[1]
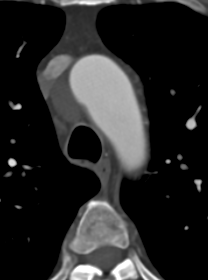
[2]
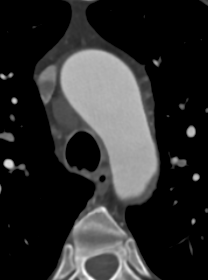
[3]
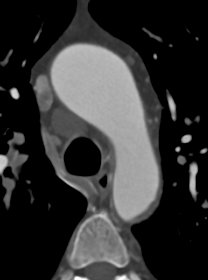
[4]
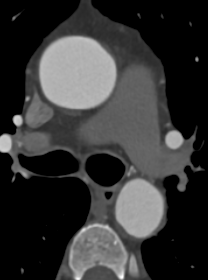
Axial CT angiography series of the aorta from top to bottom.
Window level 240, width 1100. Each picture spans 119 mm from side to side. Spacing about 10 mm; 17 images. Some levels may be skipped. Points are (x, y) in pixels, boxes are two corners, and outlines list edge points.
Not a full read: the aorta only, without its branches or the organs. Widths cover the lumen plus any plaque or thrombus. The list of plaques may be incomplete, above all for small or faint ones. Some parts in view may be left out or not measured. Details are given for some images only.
Image 4. Ascending aorta (40, 37)-(115, 108): mildly dilated, measuring 44 by 41 mm. Descending aorta (116, 180)-(163, 238): mildly dilated, measuring 34 by 27 mm.
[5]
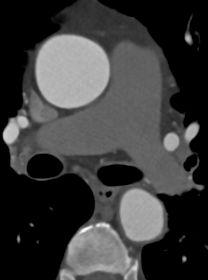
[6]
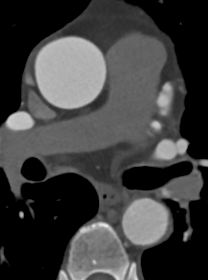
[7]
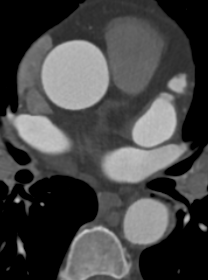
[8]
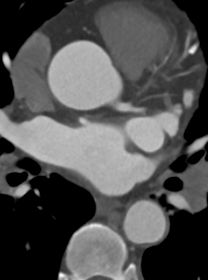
Image 5. Ascending aorta (37, 36)-(108, 107): mild dilatation, about 42 mm across. Descending aorta (120, 188)-(163, 241): not aneurysmal, dissected or narrowed, about 28 mm across.
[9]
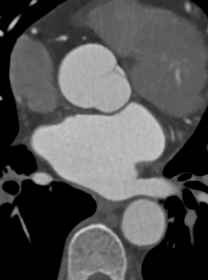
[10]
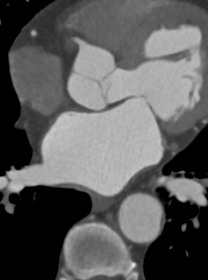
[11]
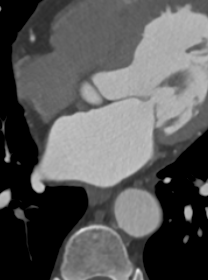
Image 11. Proximal ascending aorta (95, 91): no dissection or stenosis seen. Descending aorta (114, 188)-(161, 236): single lumen, without aneurysm or stenosis, measuring 29 by 28 mm.
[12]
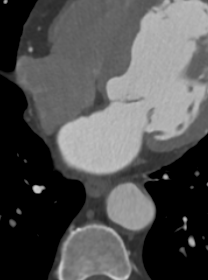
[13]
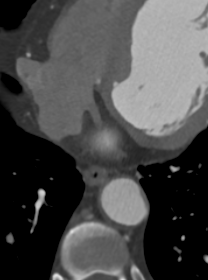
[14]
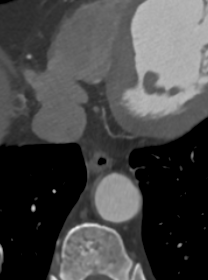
Image 14. Descending aorta (95, 173)-(141, 221): single lumen, without aneurysm or stenosis, 29 x 27 mm.
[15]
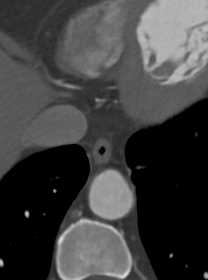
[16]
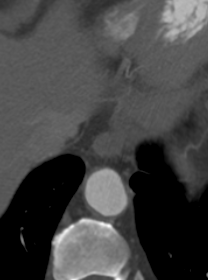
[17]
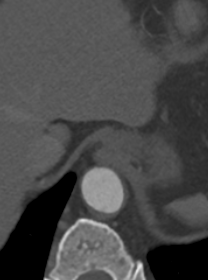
Image 16. Aorta (85, 169)-(127, 215): single lumen, without aneurysm or stenosis, 28 x 23 mm.
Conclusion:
Dilatation of the aortic arch, seen on image 3. Mild dilatation of the ascending aorta and descending aorta, seen from images 4 to 8. No dissection or stenosis on these images. Atherosclerosis, with non-calcified plaque or thrombus.